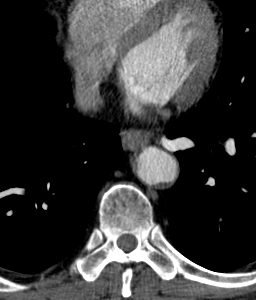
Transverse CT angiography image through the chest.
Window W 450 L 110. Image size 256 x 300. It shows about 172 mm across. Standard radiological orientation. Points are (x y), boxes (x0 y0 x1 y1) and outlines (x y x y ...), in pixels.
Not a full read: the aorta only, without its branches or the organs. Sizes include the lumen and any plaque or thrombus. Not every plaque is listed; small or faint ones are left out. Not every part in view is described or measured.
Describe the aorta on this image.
Descending thoracic aorta: outline (148 147 155 147 171 155 177 163 177 173 173 181 165 187 155 187 147 183 133 168 133 158 135 154 139 150)
- finding: not aneurysmal, dissected or narrowed
- size: about 25 mm wide, cut at a slant
- non-calcified plaque or thrombus: (135 164), on the right side; (162 185), on the posterior side